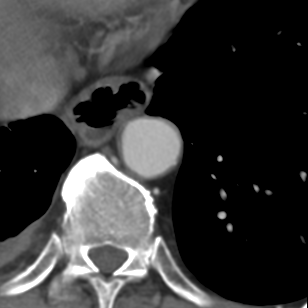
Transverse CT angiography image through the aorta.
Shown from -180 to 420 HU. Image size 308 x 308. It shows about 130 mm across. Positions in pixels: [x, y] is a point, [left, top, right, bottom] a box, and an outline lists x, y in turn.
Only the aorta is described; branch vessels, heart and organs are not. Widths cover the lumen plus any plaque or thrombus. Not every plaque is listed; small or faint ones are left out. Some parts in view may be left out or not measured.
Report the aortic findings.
Aorta: outline [139, 115, 154, 115, 164, 119, 180, 138, 178, 160, 162, 176, 139, 176, 130, 171, 118, 156, 117, 137, 120, 129, 129, 119]
- finding: not aneurysmal, dissected or narrowed
- size: about 27 mm across